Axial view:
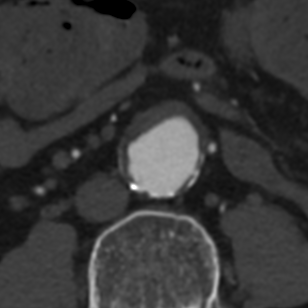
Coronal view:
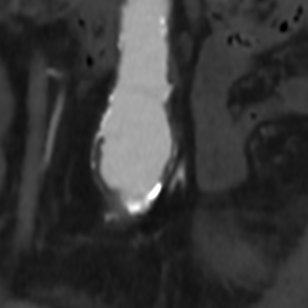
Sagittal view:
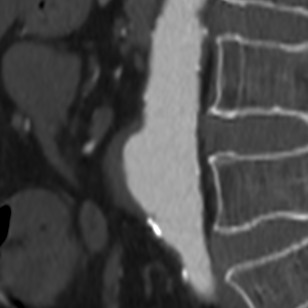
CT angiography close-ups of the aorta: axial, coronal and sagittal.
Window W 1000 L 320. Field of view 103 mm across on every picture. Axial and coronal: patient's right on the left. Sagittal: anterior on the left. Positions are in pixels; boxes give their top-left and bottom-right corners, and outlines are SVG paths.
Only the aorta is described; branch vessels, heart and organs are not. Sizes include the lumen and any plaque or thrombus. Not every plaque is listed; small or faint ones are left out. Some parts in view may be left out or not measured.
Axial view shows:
Abdominal aorta x1=121 y1=102 x2=203 y2=199: aneurysmal dilatation, measuring 34 by 28 mm. Lumen: outline M171 118L185 120L197 138L195 168L176 191L167 195L141 191L129 169L130 145Z, near 460 HU. Non-calcified wall material: (x=160, y=114), on the anterior side, near 60 HU. Calcified plaque: (x=133, y=186), on the right posterior side.
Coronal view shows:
Abdominal aorta x1=93 y1=0 x2=178 y2=217: aneurysm, greatest width here about 27 mm. Lumen: (x=135, y=148). Non-calcified wall material: (x=112, y=202); (x=171, y=72). Calcified plaque: (x=155, y=191).
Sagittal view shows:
Abdominal aorta x1=105 y1=11 x2=208 y2=255: aneurysmal dilatation, greatest width here about 30 mm. Non-calcified wall material: (x=115, y=171). Calcified plaque: (x=156, y=229).
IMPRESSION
Aneurysm of the abdominal aorta. Calcified plaque and non-calcified plaque or thrombus.